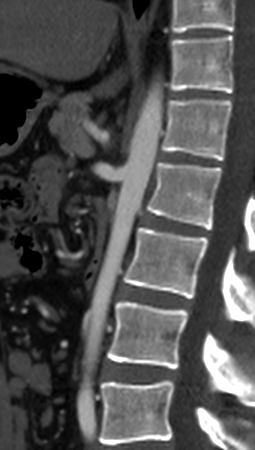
Sagittal CT angiography reformat of the abdominal aorta.
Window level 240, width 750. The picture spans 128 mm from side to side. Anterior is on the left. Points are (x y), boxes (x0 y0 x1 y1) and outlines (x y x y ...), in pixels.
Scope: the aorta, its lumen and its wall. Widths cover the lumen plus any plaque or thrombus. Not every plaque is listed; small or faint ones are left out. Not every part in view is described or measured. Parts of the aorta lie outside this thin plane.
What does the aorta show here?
Aorta from the diaphragm to the abdominal part outline (153 91 158 91 160 96 160 128 152 166 142 189 140 204 132 215 96 346 90 347 91 310 106 264 125 181 121 179 122 168 130 159 137 125): no aneurysm, dissection or stenosis, greatest width here about 12 mm.